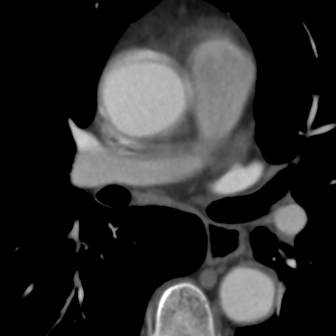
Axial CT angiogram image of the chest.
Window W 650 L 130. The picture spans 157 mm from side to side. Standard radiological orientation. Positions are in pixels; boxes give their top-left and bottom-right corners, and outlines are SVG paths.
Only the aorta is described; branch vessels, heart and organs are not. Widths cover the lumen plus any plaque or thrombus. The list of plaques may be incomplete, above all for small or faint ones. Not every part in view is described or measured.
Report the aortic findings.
Proximal ascending aorta outline M142 53L154 54L178 77L184 87V106L178 116L165 128L146 135H129L121 131L102 112L103 87L107 75L115 67L131 61Z: borderline in width, below aneurysm size; no dissection or stenosis, 39 x 37 mm.
Descending thoracic aorta outline M247 261H256L274 272L276 299L260 316L235 319L225 310L222 303V286L227 275L238 264Z: not aneurysmal, dissected or narrowed, about 27 mm across. Contrast-filled lumen: about 240 HU. Non-calcified wall material: outline M247 261H256L272 270L276 276V283L257 270L240 267L242 262Z, along the left anterior wall, about 40 HU.